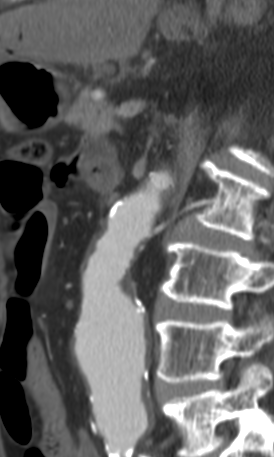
CT angiography of the abdomen, sagittal view.
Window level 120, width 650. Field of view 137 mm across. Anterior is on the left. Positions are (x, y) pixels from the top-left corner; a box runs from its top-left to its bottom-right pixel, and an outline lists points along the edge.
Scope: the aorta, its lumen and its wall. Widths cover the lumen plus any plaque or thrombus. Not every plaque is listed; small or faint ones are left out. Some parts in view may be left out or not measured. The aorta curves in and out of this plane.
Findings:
Abdominal aorta outline (153, 170) (167, 173) (170, 183) (158, 192) (158, 211) (155, 211) (152, 216) (149, 233) (143, 238) (146, 240) (144, 244) (140, 243) (138, 246) (136, 244) (97, 244) (108, 229) (110, 209) (121, 197) (135, 195) (145, 190) (151, 179) (149, 172): single lumen, without aneurysm or stenosis, greatest width here about 21 mm. Wall calcification: (113, 210).
Abdominal aorta outline (96, 245) (137, 246) (126, 269) (142, 303) (146, 336) (150, 337) (146, 386) (151, 426) (144, 439) (105, 439) (92, 423) (90, 386) (77, 360) (75, 330) (83, 310) (80, 275): aneurysm, up to about 36 mm wide on this picture. Non-calcified wall material: outline (127, 270) (130, 272) (130, 284) (134, 290) (132, 299) (123, 293) (118, 284); outline (142, 379) (146, 382) (147, 387) (144, 395) (148, 398) (151, 407) (151, 426) (144, 439) (139, 438) (147, 426) (146, 410) (140, 396); (147, 356). Wall calcification: (138, 302); (146, 375).
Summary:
Aneurysm of the abdominal aorta. Calcified plaque and non-calcified plaque or thrombus.